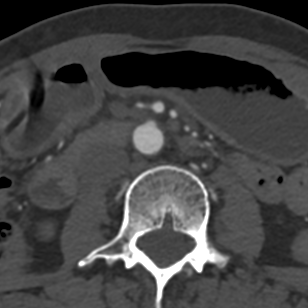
Transverse CT angiography image through the abdomen.
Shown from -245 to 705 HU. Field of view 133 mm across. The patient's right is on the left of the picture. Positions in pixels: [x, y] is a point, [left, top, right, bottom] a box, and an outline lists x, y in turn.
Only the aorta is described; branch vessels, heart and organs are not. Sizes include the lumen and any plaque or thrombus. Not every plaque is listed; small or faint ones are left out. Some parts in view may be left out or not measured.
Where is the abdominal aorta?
[134, 123, 162, 153].
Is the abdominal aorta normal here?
Not aneurysmal, dissected or narrowed.
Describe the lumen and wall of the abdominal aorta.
Contrast-filled lumen: near 390 HU.
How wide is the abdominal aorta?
About 13 mm across.